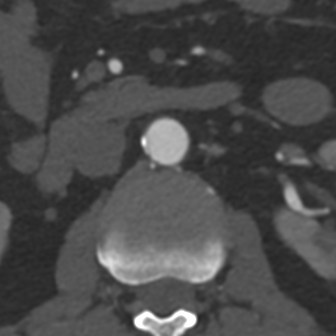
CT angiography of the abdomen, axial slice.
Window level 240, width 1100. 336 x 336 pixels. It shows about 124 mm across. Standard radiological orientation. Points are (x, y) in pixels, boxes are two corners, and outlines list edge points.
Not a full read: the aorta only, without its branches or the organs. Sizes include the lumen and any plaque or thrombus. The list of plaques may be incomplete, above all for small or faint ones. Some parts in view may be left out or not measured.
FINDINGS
Abdominal aorta (141, 119)-(187, 164): not aneurysmal, dissected or narrowed, measuring 17 by 16 mm. Calcified plaque: (144, 142), on the right side.
IMPRESSION
No aneurysm, dissection or stenosis here. Atherosclerosis, with aortic wall calcification.